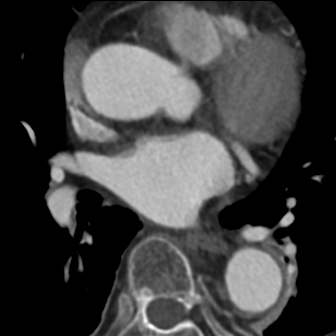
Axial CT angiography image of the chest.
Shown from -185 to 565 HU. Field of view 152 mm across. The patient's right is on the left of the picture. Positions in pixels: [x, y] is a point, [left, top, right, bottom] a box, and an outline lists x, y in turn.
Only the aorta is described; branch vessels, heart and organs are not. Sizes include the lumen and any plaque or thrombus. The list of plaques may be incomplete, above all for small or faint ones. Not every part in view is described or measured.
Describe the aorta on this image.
Proximal ascending aorta outline [110, 46, 139, 47, 177, 67, 181, 71, 181, 76, 191, 81, 197, 89, 197, 98, 190, 113, 183, 118, 177, 118, 163, 107, 157, 107, 144, 116, 119, 118, 98, 112, 84, 90, 83, 71, 96, 52]: no aneurysm, dissection or stenosis, short axis about 32 mm (oblique cut).
Descending aorta outline [242, 250, 258, 250, 265, 253, 279, 270, 280, 287, 276, 298, 264, 309, 243, 309, 231, 298, 227, 282, 228, 267, 234, 256]: not aneurysmal, dissected or narrowed, measuring 28 by 24 mm. Contrast-filled lumen: near 340 HU.